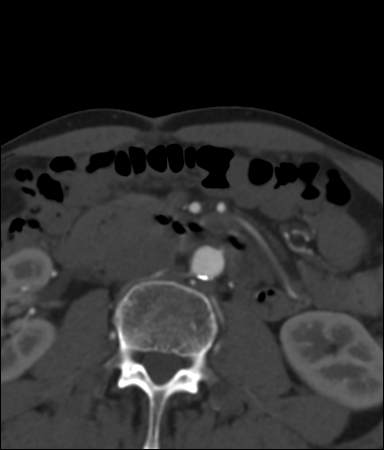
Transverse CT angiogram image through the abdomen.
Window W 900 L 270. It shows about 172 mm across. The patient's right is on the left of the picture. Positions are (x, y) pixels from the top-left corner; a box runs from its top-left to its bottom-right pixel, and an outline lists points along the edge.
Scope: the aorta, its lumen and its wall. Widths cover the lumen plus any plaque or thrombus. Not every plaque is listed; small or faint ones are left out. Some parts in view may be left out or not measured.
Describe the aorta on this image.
Abdominal aorta (192, 248)-(222, 279): not aneurysmal, dissected or narrowed, diameter about 14 mm. Lumen: outline (202, 248) (211, 248) (221, 254) (221, 269) (212, 272) (192, 270) (195, 255), near 370 HU. Wall calcification: (204, 277), along the posterior wall.